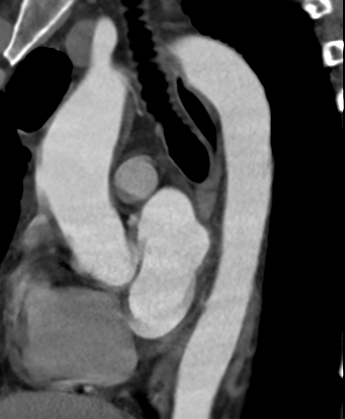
CT angiography, oblique sagittal view along the aortic arch.
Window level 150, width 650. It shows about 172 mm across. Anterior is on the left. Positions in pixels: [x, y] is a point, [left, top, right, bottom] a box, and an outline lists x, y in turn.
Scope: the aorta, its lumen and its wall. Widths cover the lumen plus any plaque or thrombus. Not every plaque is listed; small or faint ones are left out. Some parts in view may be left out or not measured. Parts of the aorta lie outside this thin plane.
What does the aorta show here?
Ascending aorta [36, 52, 131, 256]: borderline in width, below aneurysm size; no dissection or stenosis, greatest width here about 35 mm.
Aorta from the arch to the descending thoracic part outline [192, 36, 229, 48, 258, 80, 268, 109, 270, 185, 246, 309, 231, 357, 212, 398, 208, 418, 173, 418, 181, 361, 207, 309, 218, 276, 228, 194, 228, 163, 221, 115, 207, 96, 189, 83, 183, 64, 174, 54, 174, 45]: not aneurysmal, dissected or narrowed, greatest width here about 25 mm.